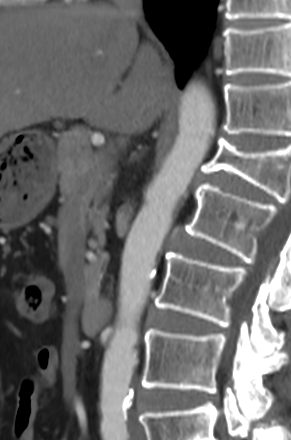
CT angiogram of the abdomen, sagittal view.
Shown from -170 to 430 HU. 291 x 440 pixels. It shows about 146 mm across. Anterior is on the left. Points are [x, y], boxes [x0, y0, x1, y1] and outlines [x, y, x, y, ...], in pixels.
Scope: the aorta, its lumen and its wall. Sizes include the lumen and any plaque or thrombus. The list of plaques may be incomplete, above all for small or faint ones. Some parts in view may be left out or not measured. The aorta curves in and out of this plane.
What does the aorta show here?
Aorta from the diaphragm to the abdominal part outline [189, 84, 201, 84, 211, 97, 213, 133, 186, 187, 189, 198, 170, 224, 142, 307, 129, 384, 133, 395, 102, 395, 104, 347, 119, 312, 124, 245, 145, 204, 147, 187, 173, 147, 169, 141, 178, 130, 181, 96]: single lumen, without aneurysm or stenosis, only partly in this plane. Non-calcified plaque or thrombus: [181, 202], about 60 HU. Wall calcification: [131, 393]; [153, 273].